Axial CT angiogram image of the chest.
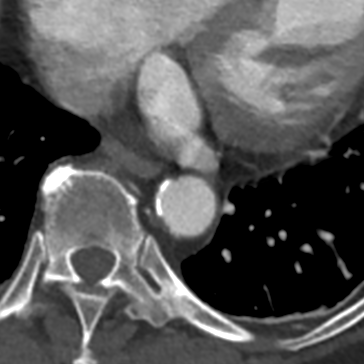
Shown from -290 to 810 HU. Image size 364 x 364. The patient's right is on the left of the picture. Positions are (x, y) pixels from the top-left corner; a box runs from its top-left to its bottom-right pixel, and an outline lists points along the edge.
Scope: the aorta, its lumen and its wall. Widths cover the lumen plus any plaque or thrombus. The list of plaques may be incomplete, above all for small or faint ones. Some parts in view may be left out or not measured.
Aorta:
Descending aorta (154, 173)-(222, 238): no aneurysm, dissection or stenosis. Contrast-filled lumen: outline (177, 181) (182, 184) (200, 182) (213, 195) (211, 218) (195, 234) (177, 232) (162, 215) (163, 196), about 480 HU. Non-calcified plaque or thrombus: (215, 219), on the left side. Wall calcification: (163, 187), along the right wall.
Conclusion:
No aneurysm, dissection or stenosis here. Atherosclerosis, with calcified plaque and non-calcified plaque or thrombus.